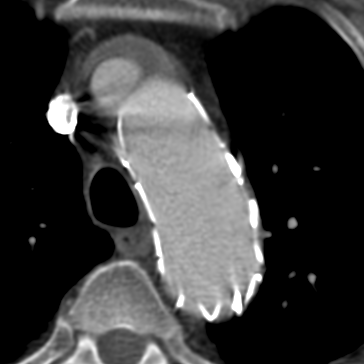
Axial CT angiogram image of the upper chest.
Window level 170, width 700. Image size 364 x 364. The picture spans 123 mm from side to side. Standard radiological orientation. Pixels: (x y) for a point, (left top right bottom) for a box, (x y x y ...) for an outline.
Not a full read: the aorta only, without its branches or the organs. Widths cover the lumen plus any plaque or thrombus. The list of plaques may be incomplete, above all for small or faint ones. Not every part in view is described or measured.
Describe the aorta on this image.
Aortic arch: outline (111 58 134 62 144 78 172 80 208 122 214 146 247 193 247 221 257 231 251 294 234 291 221 308 204 314 189 312 171 294 145 211 147 193 132 160 114 150 118 118 92 89 96 69)
- finding: no aneurysm, dissection or stenosis
- size: cut lengthwise, about 32 mm wide
- contrast-filled lumen: about 270 HU
A stent is in place; its struts show as bright spots around the lumen.